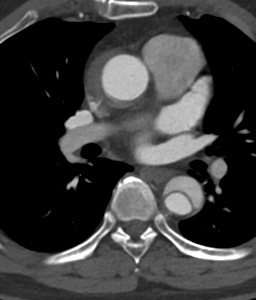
Transverse CT angiography image through the chest.
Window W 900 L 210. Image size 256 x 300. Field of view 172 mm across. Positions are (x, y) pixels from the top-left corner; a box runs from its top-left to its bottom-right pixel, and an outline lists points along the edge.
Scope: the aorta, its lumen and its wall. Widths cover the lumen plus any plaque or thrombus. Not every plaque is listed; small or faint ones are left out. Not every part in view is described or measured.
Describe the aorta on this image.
[{"segment": "descending aorta", "location": "(164, 176)-(202, 214)", "finding": "dissection", "size": "measuring 27 by 26 mm", "true lumen": "outline (177, 192) (188, 200) (192, 206) (191, 210) (185, 214) (178, 214) (170, 211) (165, 205) (165, 198) (169, 194), along the right posterior wall, about 420 HU", "false lumen": "outline (179, 176) (192, 178) (200, 186) (202, 199) (198, 207) (194, 207) (193, 201) (188, 195) (183, 191) (181, 192) (177, 187) (176, 190) (164, 194) (167, 183), along the left anterior wall, about 330 HU"}]